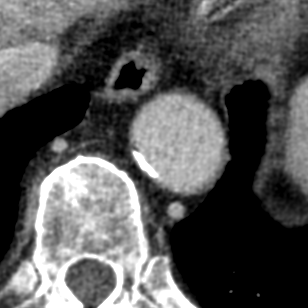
CT of the aorta, axial slice.
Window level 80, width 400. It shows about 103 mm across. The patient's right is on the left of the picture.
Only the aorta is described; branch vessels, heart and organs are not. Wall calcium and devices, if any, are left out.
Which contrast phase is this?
This is a venous-phase CT. The aortic blood measures about 160 HU.